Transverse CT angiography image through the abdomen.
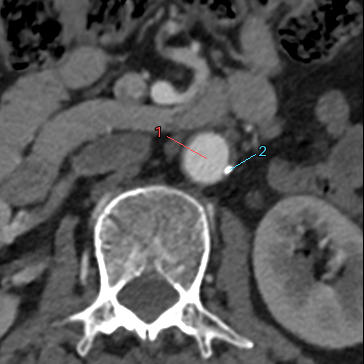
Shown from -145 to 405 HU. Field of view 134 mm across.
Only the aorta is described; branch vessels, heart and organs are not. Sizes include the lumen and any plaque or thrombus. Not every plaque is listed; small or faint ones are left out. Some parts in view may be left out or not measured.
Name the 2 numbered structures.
1. Lumen of the abdominal aorta.
2. Calcified plaque in the abdominal aorta.
No aneurysm, dissection or stenosis here. Atherosclerosis, with calcified and non-calcified wall material.